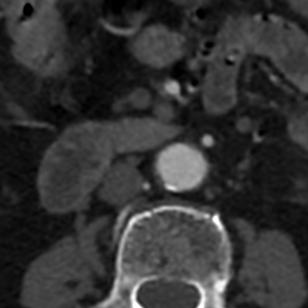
Axial CT angiogram image of the abdomen.
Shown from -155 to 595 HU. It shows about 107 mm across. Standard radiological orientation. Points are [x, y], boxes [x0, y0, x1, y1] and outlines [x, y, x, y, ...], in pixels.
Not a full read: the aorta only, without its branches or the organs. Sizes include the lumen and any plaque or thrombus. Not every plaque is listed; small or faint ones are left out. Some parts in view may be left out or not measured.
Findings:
Abdominal aorta [158, 145, 204, 190]: no aneurysm, dissection or stenosis, about 16 mm across. Lumen: near 300 HU. Calcified plaque: [171, 187], on the posterior side.
Conclusion:
No aneurysm, dissection or stenosis here. Atherosclerosis, with aortic wall calcification.